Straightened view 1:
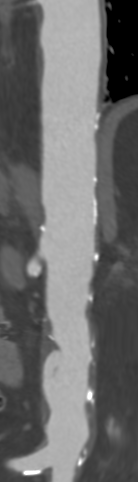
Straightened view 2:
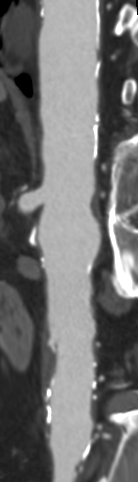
CT angiography: the aorta straightened along its center line, two perpendicular views.
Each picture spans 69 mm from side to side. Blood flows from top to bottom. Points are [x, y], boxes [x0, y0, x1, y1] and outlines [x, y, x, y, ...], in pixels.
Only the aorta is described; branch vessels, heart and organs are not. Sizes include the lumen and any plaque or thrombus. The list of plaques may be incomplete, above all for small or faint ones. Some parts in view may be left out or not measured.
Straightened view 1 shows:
Aorta from the descending thoracic part to the abdominal part [32, 0, 102, 481]: wider than usual, greatest width here about 32 mm. Non-calcified plaque or thrombus: [39, 60]; outline [43, 401, 46, 402, 49, 410, 49, 416, 45, 420, 42, 419]; outline [45, 317, 51, 326, 47, 336, 58, 348, 52, 349, 42, 360, 41, 345, 44, 337, 42, 334, 45, 328, 43, 320]. Calcified plaque: [43, 228]; [89, 396]; [94, 179]; [94, 211]; [96, 256].
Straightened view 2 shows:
Aorta from the descending thoracic part to the abdominal part [29, 0, 101, 481]: wider than usual, up to about 32 mm wide on this picture. Non-calcified plaque or thrombus: [49, 361]; [95, 209]. Calcified plaque: [49, 392]; [95, 128]; [97, 3].
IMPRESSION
Mild dilatation of the descending aorta and abdominal aorta. Atherosclerosis, with calcified and non-calcified wall material.